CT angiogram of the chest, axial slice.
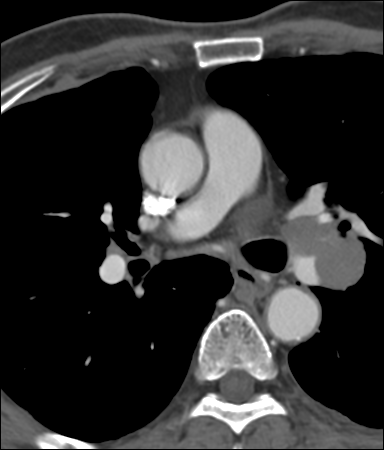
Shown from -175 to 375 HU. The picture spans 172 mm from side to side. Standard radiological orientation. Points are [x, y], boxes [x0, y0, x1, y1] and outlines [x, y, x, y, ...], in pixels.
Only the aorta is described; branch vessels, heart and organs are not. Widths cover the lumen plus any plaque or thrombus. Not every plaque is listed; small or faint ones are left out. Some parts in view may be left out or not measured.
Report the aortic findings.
Ascending aorta outline [156, 134, 176, 134, 188, 138, 201, 154, 200, 176, 179, 194, 161, 194, 144, 179, 141, 156, 146, 145]: not aneurysmal, dissected or narrowed, 28 x 27 mm.
Descending aorta outline [284, 288, 307, 290, 320, 303, 321, 319, 317, 332, 305, 341, 279, 341, 264, 323, 266, 303, 274, 293]: not aneurysmal, dissected or narrowed, diameter about 25 mm. Patent lumen: near 220 HU.